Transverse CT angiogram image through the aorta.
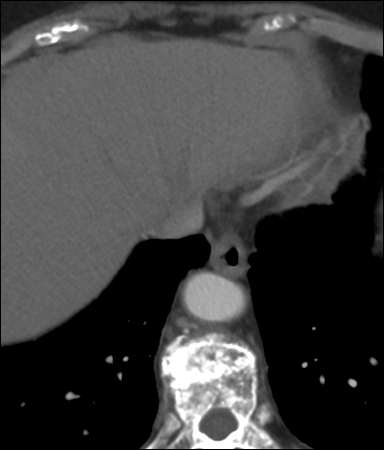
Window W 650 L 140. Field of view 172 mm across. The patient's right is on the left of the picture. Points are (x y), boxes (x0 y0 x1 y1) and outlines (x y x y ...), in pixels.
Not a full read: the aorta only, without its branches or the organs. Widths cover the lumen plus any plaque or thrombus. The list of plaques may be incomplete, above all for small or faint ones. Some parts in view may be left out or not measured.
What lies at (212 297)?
Patent lumen of the aorta.
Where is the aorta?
(185 273 243 320).
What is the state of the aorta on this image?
No aneurysm, dissection or stenosis.
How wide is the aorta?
Short axis about 21 mm (oblique cut).
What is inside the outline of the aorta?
Patent lumen: near 240 HU.